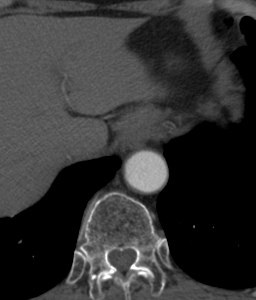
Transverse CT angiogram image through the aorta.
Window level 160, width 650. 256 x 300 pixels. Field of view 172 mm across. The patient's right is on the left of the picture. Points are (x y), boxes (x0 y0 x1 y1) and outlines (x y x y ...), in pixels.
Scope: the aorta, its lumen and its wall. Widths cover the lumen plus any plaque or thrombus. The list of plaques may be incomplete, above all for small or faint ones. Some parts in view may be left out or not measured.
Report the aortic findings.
Aorta: (123 147 166 193)
- finding: single lumen, without aneurysm or stenosis
- size: about 30 mm across
- patent lumen: outline (139 152 151 152 156 154 164 163 166 170 165 178 161 185 154 190 141 190 133 186 127 179 126 165 128 161), about 270 HU
- non-calcified plaque or thrombus: outline (142 147 152 148 158 152 139 151 128 160 127 159 134 150), on the anterior side, about 50 HU